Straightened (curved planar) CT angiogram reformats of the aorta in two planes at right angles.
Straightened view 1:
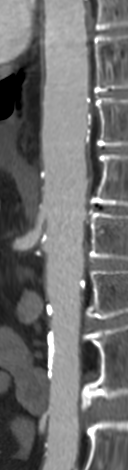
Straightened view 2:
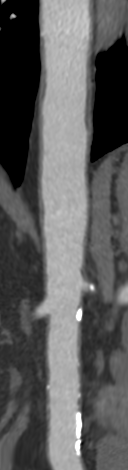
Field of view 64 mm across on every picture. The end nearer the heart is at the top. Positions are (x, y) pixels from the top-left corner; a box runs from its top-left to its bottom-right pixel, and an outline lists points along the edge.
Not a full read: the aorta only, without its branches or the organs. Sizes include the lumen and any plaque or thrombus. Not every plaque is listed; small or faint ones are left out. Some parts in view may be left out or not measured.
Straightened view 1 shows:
Aorta from the descending thoracic part to the abdominal part: (39, 0)-(91, 469)
- finding: no aneurysm, dissection or stenosis
- size: greatest width here about 24 mm
- non-calcified plaque or thrombus: (43, 65), about 80 HU
- calcified plaque: (42, 174); (49, 309); (50, 343); (82, 283); (87, 138); (89, 116)
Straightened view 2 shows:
Aorta from the descending thoracic part to the abdominal part: (39, 0)-(90, 469)
- finding: no aneurysm, dissection or stenosis
- size: greatest width here about 24 mm
- non-calcified plaque or thrombus: (44, 80); (86, 112)
- calcified plaque: (79, 315); (79, 424)
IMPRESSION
No aneurysm, dissection or stenosis here. Atherosclerosis, with calcified and non-calcified wall material.